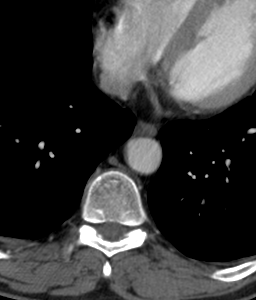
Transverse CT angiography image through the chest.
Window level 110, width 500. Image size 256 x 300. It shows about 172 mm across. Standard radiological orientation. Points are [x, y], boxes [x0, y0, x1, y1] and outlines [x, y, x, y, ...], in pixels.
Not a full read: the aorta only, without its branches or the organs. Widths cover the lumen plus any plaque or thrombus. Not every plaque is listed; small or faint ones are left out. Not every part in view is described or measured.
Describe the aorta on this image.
Descending thoracic aorta [123, 136, 160, 172]: single lumen, without aneurysm or stenosis, diameter about 26 mm. Non-calcified plaque or thrombus: [125, 150], on the right side, about 20 HU.